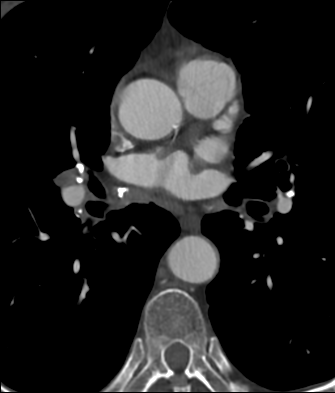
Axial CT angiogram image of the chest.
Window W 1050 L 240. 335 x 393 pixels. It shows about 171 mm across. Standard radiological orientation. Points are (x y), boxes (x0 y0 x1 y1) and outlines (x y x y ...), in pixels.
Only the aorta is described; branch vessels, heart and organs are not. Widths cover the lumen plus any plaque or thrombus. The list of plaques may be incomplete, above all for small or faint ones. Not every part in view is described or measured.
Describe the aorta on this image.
Proximal ascending aorta outline (141 79 160 81 176 96 181 104 181 121 176 131 171 131 156 139 141 139 123 128 118 117 119 95 124 88): not aneurysmal, dissected or narrowed, diameter about 32 mm.
Descending thoracic aorta outline (186 237 200 238 210 246 214 253 215 268 202 281 183 279 174 273 170 265 170 253): unremarkable, diameter about 23 mm.